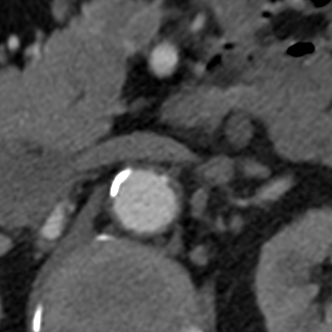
Axial CT angiography image of the abdomen.
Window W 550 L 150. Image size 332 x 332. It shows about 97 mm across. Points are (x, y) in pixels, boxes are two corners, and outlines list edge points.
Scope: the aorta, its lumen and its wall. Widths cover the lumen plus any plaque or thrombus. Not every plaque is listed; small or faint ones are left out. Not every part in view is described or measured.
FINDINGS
Abdominal aorta (108, 167)-(176, 230): single lumen, without aneurysm or stenosis, 20 x 18 mm. Contrast-filled lumen: outline (133, 170) (160, 176) (174, 197) (172, 216) (153, 230) (130, 228) (115, 211) (114, 199) (120, 195) (120, 183). Calcified plaque: (119, 178), along the right anterior wall.
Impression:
No aneurysm, dissection or stenosis here. Atherosclerosis, with calcified plaque.